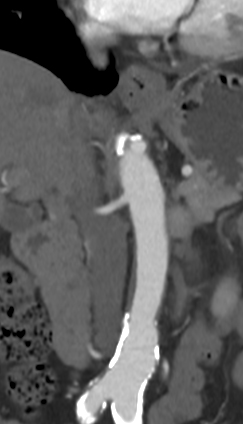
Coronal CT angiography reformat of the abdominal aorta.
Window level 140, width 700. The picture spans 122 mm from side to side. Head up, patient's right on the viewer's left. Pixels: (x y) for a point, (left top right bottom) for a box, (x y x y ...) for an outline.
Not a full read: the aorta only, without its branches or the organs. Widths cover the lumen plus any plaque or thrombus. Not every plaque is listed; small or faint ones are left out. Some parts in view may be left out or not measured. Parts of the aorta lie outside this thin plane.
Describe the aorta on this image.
Abdominal aorta outline (119 135 142 136 145 154 157 171 165 196 167 264 158 305 161 311 157 320 158 356 151 366 153 371 142 399 124 399 99 379 92 379 108 368 115 356 136 259 135 228 120 181 120 158 116 151): single lumen, without aneurysm or stenosis, greatest width here about 21 mm. Non-calcified plaque or thrombus: outline (132 278 135 279 134 296 131 309 126 312 129 297 128 286). Wall calcification: (121 143); (125 333); (140 399); (156 351).